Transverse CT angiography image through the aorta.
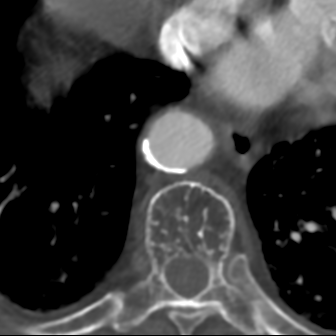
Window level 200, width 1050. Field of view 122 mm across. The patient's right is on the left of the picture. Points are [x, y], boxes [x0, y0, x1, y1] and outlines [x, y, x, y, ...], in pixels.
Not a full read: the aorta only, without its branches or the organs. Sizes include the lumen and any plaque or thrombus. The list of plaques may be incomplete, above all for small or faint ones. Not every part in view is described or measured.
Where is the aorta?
[141, 107, 216, 176].
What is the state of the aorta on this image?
Single lumen, without aneurysm or stenosis.
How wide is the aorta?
Measuring 29 by 25 mm.
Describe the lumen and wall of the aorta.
Patent lumen: [182, 139], near 370 HU. Calcified plaque: [146, 149], on the right posterior side.